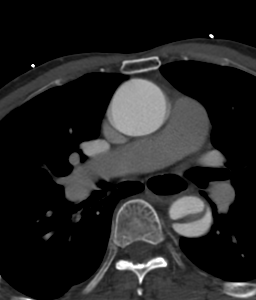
Axial CT angiogram image of the chest.
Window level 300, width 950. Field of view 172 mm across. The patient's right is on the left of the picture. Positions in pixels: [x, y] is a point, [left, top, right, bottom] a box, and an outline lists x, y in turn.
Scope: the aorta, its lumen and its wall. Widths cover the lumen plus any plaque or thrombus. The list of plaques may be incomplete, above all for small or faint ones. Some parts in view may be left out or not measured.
Aorta:
Ascending aorta [107, 79, 170, 136]: wider than usual, measuring 42 by 38 mm. Contrast-filled lumen: about 450 HU.
Descending aorta [169, 196, 211, 236]: dissection, 30 x 27 mm. True lumen: outline [183, 196, 198, 197, 205, 205, 203, 209, 200, 212, 189, 213, 179, 218, 171, 218, 169, 208, 174, 201], along the right anterior wall, near 440 HU. False lumen: outline [207, 207, 211, 214, 211, 221, 207, 230, 202, 234, 197, 236, 186, 236, 178, 233, 173, 228, 173, 224, 175, 223, 189, 223, 200, 219, 205, 214], along the left posterior wall, near 420 HU.
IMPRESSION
Mild dilatation of the ascending aorta. Dissection of the descending aorta. The ascending aorta is spared here and on the rest of the scan: Stanford type B.